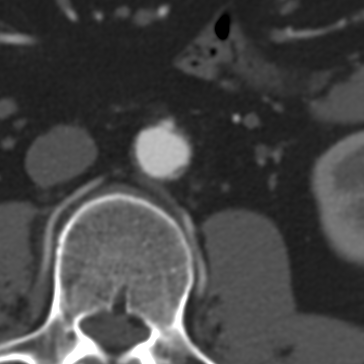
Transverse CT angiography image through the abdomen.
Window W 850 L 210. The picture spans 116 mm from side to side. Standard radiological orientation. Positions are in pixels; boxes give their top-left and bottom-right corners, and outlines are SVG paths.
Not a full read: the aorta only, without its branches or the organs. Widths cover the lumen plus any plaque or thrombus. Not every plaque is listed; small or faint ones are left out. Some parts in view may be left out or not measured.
FINDINGS
Abdominal aorta x1=133 y1=122 x2=193 y2=184: not aneurysmal, dissected or narrowed, diameter about 20 mm. Lumen: outline M165 122H171L174 134L184 139L189 156L177 168L169 167L161 178L150 176L141 167L136 145L142 131Z, about 410 HU. Non-calcified wall material: outline M176 124H182L193 135L192 147L175 134Z, on the left anterior side; (x=183, y=170), on the left posterior side.
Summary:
No aneurysm, dissection or stenosis here. Atherosclerosis, with non-calcified plaque or thrombus.